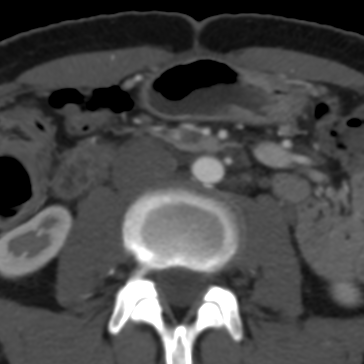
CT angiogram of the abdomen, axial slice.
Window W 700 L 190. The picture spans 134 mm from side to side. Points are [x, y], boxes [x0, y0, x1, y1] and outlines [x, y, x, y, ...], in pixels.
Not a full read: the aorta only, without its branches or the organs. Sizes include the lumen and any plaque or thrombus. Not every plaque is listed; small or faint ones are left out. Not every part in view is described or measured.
FINDINGS
Abdominal aorta [195, 158, 221, 181]: normal, 10 x 9 mm. Patent lumen: about 310 HU.
Conclusion:
Normal aorta here.